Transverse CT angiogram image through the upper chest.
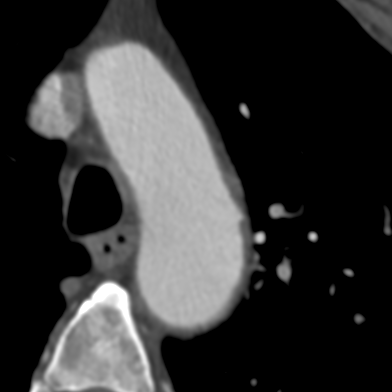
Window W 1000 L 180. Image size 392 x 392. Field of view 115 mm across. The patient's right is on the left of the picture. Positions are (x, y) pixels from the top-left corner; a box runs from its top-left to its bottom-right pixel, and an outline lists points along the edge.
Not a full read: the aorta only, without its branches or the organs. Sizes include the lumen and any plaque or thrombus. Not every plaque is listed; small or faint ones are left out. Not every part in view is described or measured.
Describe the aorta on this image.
Aortic arch outline (120, 44) (143, 46) (189, 101) (210, 143) (223, 184) (239, 211) (239, 280) (226, 305) (205, 324) (175, 326) (164, 322) (140, 291) (140, 209) (126, 174) (110, 152) (85, 86) (85, 65) (90, 56): not aneurysmal, dissected or narrowed, cut lengthwise, about 30 mm wide. Patent lumen: near 390 HU.